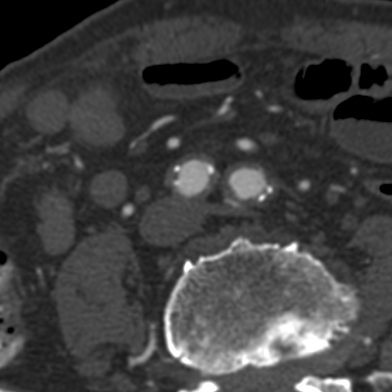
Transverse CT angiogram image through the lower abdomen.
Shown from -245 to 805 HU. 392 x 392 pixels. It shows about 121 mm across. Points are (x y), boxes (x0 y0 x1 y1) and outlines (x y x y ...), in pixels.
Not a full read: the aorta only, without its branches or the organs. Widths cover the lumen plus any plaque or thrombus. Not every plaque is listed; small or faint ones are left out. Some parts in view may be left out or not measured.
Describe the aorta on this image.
Right iliac artery (177 159 211 193): single lumen, without aneurysm or stenosis, about 10 mm wide, cut at a slant. Lumen: (192 178), near 410 HU. Wall calcification: (210 169), along the left anterior wall.
Left iliac artery (232 170 263 195): not aneurysmal, dissected or narrowed, short axis about 8 mm (oblique cut).